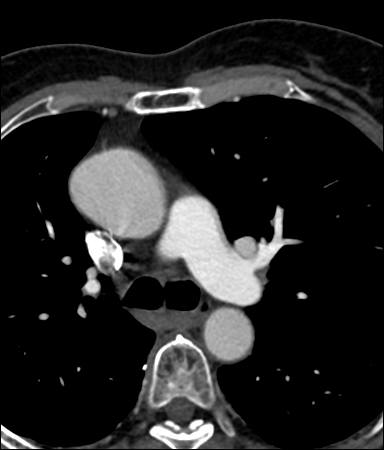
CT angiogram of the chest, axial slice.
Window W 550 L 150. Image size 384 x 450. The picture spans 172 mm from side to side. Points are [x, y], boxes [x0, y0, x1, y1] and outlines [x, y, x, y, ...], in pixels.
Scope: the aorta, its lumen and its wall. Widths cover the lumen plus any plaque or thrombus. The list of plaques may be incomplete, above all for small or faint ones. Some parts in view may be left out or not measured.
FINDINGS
Ascending aorta [71, 150, 162, 236]: slightly wide (borderline), with no dissection or stenosis, short axis about 36 mm (oblique cut).
Descending thoracic aorta [206, 309, 251, 359]: single lumen, without aneurysm or stenosis, diameter about 22 mm.
Summary:
Borderline calibre of the ascending aorta.